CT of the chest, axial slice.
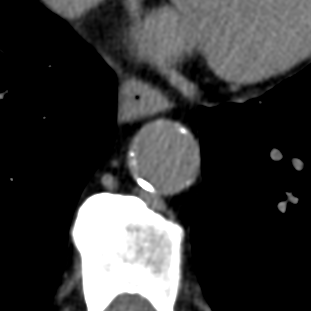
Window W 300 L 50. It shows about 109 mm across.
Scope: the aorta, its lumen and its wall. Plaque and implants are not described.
The image passes through the descending aorta.
Summary:
Non-contrast CT. The aortic blood measures about 40 HU. No aortic aneurysm.